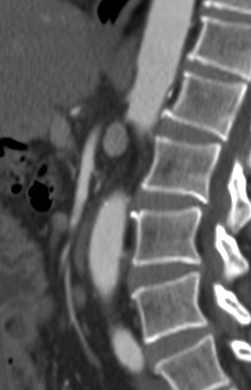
CT angiography of the abdomen, sagittal view.
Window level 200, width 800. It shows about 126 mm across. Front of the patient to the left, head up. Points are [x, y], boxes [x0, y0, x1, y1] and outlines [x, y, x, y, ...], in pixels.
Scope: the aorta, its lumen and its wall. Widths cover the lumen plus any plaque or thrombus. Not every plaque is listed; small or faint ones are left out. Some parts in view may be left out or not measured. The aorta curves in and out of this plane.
Findings:
Aorta from the descending thoracic part to the abdominal part outline [153, 0, 193, 0, 193, 6, 191, 25, 185, 35, 173, 79, 174, 86, 167, 99, 168, 103, 157, 112, 153, 126, 147, 131, 140, 131, 127, 115, 130, 105, 128, 95, 137, 76, 137, 58, 142, 45, 141, 39]: not aneurysmal, dissected or narrowed, up to about 20 mm wide on this picture.
Abdominal aorta outline [114, 194, 122, 194, 128, 200, 125, 205, 122, 253, 118, 265, 117, 282, 110, 293, 104, 293, 95, 282, 90, 263, 91, 239, 103, 199, 108, 199]: no aneurysm, dissection or stenosis, greatest width here about 16 mm.
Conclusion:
No aneurysm, dissection or stenosis here.